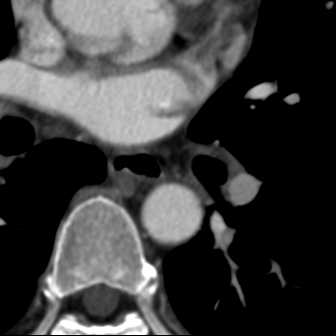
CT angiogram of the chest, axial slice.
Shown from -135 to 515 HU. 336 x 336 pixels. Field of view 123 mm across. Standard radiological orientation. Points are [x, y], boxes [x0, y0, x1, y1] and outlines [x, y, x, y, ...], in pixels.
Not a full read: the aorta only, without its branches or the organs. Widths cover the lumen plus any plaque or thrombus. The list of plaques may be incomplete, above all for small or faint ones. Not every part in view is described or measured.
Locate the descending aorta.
[144, 184, 200, 240].
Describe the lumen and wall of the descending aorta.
Patent lumen: near 310 HU.
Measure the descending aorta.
21 x 21 mm.
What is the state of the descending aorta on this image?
Single lumen, without aneurysm or stenosis.